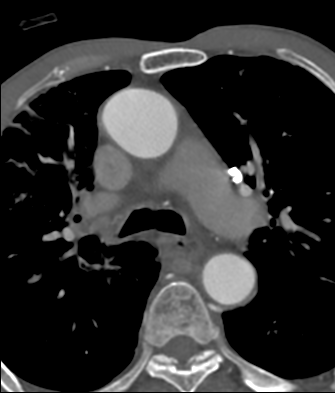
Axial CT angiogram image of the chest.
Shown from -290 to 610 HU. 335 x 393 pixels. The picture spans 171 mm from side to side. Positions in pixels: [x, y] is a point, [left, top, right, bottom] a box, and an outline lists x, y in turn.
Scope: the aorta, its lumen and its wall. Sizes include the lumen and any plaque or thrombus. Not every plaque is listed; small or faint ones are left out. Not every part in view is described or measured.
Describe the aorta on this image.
Ascending aorta: outline [129, 89, 148, 90, 163, 97, 171, 105, 176, 119, 176, 128, 171, 143, 160, 154, 152, 156, 133, 154, 109, 133, 103, 122, 103, 112, 107, 103, 118, 93]
- finding: borderline in width, below aneurysm size; no dissection or stenosis
- size: measuring 39 by 33 mm
- patent lumen: near 370 HU
Descending aorta: outline [219, 255, 233, 255, 244, 261, 252, 270, 252, 286, 236, 302, 219, 302, 208, 292, 204, 284, 204, 270, 208, 262]
- finding: not aneurysmal, dissected or narrowed
- size: about 25 mm across